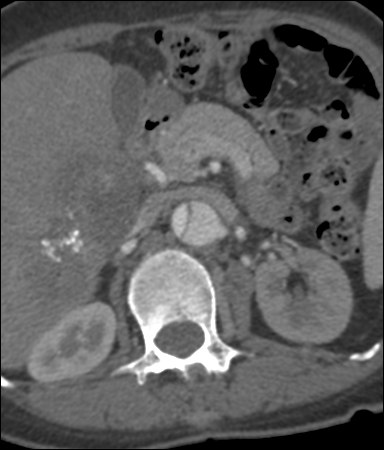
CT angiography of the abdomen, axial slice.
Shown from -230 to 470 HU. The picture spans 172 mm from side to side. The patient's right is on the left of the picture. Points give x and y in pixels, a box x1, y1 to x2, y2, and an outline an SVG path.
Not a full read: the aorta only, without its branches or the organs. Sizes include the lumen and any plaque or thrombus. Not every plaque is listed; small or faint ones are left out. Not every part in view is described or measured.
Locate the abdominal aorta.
x1=173 y1=203 x2=218 y2=243.
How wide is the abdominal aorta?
About 20 mm across.
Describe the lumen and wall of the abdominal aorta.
True lumen: outline M182 204L186 205L187 217L185 228L178 235L173 227V214Z, along the right wall. False lumen: (x=203, y=225), along the left wall, near 220 HU.
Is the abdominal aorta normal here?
Dissection, with two lumens.